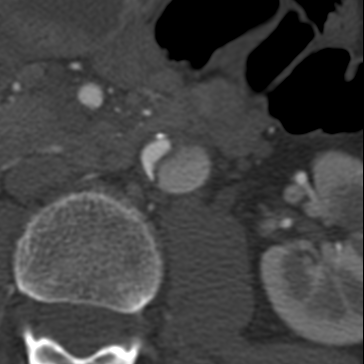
Transverse CT angiogram image through the abdomen.
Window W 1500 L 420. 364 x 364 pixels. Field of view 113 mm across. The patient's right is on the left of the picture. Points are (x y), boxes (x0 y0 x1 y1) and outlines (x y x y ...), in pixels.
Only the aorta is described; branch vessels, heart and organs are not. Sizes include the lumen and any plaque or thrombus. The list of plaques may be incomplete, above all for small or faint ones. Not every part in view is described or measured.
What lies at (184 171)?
False lumen of the abdominal aorta.
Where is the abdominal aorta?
(142 132 210 194).
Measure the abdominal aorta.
23 x 17 mm.
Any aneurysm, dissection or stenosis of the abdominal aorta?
Dissected, with a true and a false lumen.
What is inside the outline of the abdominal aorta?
True lumen: (155 154), on the right anterior side, near 580 HU. False lumen: (184 171), along the left posterior wall, near 340 HU.